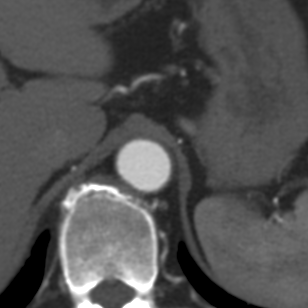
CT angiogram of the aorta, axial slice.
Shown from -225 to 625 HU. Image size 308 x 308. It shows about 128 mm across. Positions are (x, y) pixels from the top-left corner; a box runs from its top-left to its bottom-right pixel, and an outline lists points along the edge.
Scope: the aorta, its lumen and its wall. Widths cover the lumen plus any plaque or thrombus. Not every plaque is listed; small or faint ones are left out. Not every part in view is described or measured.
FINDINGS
Aorta (118, 140)-(170, 190): single lumen, without aneurysm or stenosis, about 22 mm across.
Summary:
No aneurysm, dissection or stenosis here.